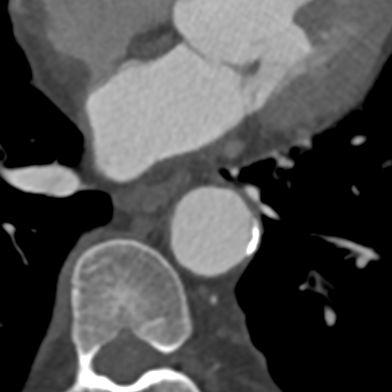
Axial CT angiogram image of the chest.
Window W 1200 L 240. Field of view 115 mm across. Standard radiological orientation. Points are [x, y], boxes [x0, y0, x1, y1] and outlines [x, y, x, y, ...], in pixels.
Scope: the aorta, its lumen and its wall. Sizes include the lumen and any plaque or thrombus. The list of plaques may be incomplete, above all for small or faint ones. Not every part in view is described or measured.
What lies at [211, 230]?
Contrast-filled lumen of the descending aorta.
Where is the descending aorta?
[172, 188, 260, 274].
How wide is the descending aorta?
26 x 25 mm.
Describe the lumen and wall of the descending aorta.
Contrast-filled lumen: near 440 HU. Calcified plaque: [252, 245], along the left wall.
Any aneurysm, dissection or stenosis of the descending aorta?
No aneurysm, dissection or stenosis.